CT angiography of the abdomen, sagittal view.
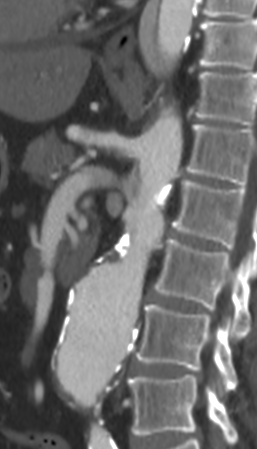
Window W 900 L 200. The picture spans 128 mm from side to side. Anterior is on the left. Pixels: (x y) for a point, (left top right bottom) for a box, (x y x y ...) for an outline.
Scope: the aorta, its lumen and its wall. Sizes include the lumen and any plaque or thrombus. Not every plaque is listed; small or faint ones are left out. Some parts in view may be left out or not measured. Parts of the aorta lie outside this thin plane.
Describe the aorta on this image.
Aorta from the descending thoracic part to the diaphragm (140 0 201 71): dissection, up to about 24 mm wide on this picture. True lumen: outline (162 0 193 0 191 26 188 35 183 37 178 54 163 54 158 46 158 13). False lumen: outline (152 0 157 0 156 21 149 33 152 35 155 54 151 57 151 61 156 62 159 67 157 71 154 71 147 60 140 34 142 15), near 210 HU. Wall calcification: (187 40); (194 11); (198 0).
Abdominal aorta (126 97 181 209): dissected, though this cut is not the best view of it, cut off-center by this plane. True lumen: outline (169 108 180 125 177 176 153 193 155 206 160 205 160 209 133 206 127 196 134 197 140 190 141 137 160 118 162 110). False lumen: (133 178), near 210 HU. Non-calcified plaque or thrombus: outline (152 97 160 97 162 100 174 97 177 102 167 109 162 109 159 118 149 129 144 130 143 123 151 121 148 118 148 113 151 111 148 107). Wall calcification: (165 191).
Abdominal aorta (115 205 166 264): not aneurysmal, dissected or narrowed, cut off-center by this plane. Wall calcification: (124 240).
Abdominal aorta (47 247 146 409): aneurysmal, up to about 37 mm wide on this picture. Non-calcified plaque or thrombus: outline (50 364 55 368 57 379 62 385 61 394 67 392 70 395 66 404 62 403 62 395 51 388 50 382 54 378 47 373); (112 258). Wall calcification: (67 320); (71 294); (99 260); (117 247); (130 346); (135 334).